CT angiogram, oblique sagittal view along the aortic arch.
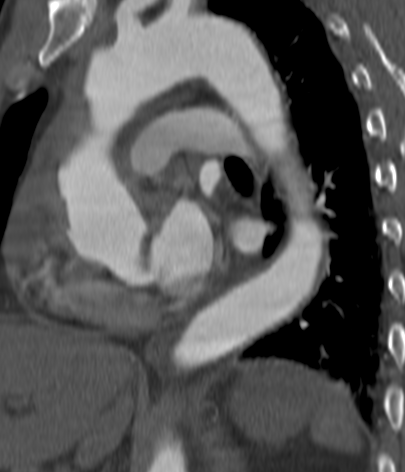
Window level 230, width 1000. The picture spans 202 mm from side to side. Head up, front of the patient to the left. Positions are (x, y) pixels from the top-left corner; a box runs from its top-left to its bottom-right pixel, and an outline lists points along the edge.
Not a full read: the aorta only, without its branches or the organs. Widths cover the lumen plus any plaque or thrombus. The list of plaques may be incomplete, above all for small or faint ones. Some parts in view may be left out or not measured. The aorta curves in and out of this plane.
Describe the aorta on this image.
Aorta from the ascending part to the descending thoracic part (59, 9)-(326, 365): single lumen, without dissection or stenosis; this cut does not show the true width, greatest width here about 34 mm. Non-calcified plaque or thrombus: outline (318, 264) (326, 265) (323, 275) (316, 274), about 60 HU.
Aorta outline (166, 443) (174, 448) (175, 444) (180, 449) (184, 471) (149, 471) (162, 445): not aneurysmal, dissected or narrowed, only partly in this plane.